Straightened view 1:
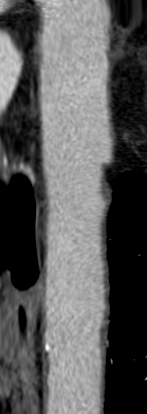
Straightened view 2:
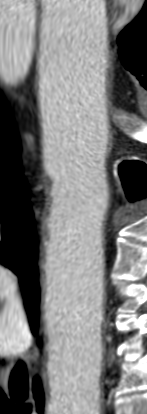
CT angiography: the aorta straightened along its center line, two perpendicular views.
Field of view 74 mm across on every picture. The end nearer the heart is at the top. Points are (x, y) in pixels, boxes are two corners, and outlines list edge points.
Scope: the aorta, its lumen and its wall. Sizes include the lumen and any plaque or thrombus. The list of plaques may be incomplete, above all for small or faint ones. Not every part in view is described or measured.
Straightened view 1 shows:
Aorta from the ascending part to the descending thoracic part: (31, 0)-(114, 413)
- finding: mildly dilated in the descending part
- non-calcified plaque or thrombus: (47, 364); (102, 335); (104, 192)
- wall calcification: (47, 347)
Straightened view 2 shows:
Aorta from the ascending part to the descending thoracic part: (38, 0)-(112, 413)
- finding: mildly dilated in the descending part
- non-calcified plaque or thrombus: (44, 223); (49, 183)
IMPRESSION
Mild dilatation of the descending aorta. Atherosclerosis, with calcified plaque and non-calcified plaque or thrombus.